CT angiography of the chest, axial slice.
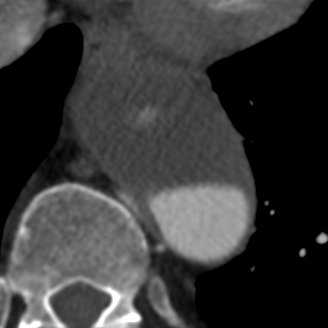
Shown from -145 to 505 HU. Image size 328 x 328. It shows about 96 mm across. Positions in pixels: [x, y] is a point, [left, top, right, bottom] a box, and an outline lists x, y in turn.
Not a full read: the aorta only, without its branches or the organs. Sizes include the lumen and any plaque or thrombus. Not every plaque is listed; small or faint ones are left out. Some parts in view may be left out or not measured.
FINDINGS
Descending thoracic aorta [79, 71, 246, 258]: dissection, seen along its length, about 36 mm in width. True lumen: outline [200, 186, 234, 188, 246, 202, 246, 226, 237, 244, 216, 258, 179, 252, 164, 237, 151, 210, 151, 200, 160, 193]. Non-calcified plaque or thrombus: [155, 133].
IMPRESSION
Dissection of the descending thoracic aorta.